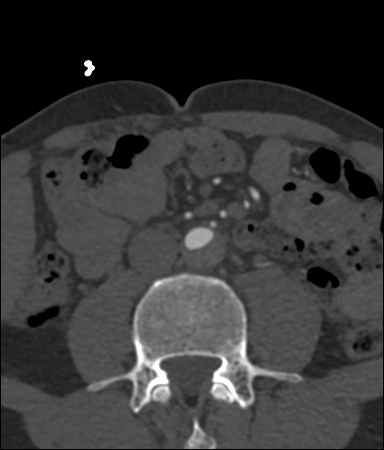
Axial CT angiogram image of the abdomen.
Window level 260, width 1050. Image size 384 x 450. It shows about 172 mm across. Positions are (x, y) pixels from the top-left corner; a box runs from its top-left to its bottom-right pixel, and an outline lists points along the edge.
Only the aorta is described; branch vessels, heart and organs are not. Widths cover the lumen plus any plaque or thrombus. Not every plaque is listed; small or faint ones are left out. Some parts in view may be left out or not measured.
Aorta:
Abdominal aorta outline (195, 227) (211, 227) (222, 238) (221, 257) (210, 266) (195, 266) (183, 254) (183, 239): dissected segment, diameter about 18 mm. True lumen: outline (198, 227) (209, 228) (213, 232) (212, 239) (200, 248) (189, 249) (185, 245) (186, 234), on the right anterior side. Non-calcified wall material: outline (215, 233) (222, 238) (221, 257) (210, 266) (192, 264) (183, 254) (183, 247) (190, 251) (200, 249) (213, 239), on the left posterior side.
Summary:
Dissection of the abdominal aorta.